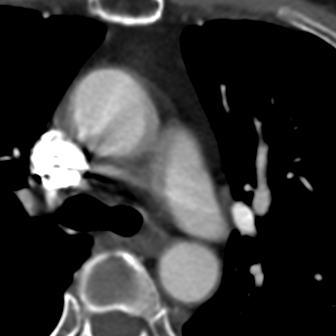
Transverse CT angiography image through the chest.
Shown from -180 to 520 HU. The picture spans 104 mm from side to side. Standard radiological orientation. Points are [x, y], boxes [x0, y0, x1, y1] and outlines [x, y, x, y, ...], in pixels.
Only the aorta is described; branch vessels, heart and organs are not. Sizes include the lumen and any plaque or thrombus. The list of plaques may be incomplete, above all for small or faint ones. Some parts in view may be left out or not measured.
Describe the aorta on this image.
Ascending aorta [70, 70, 145, 153]: not aneurysmal, dissected or narrowed, about 25 mm across. Patent lumen: about 320 HU.
Descending aorta [159, 243, 218, 301]: no aneurysm, dissection or stenosis, diameter about 18 mm.